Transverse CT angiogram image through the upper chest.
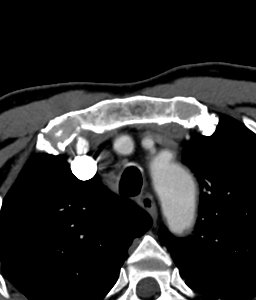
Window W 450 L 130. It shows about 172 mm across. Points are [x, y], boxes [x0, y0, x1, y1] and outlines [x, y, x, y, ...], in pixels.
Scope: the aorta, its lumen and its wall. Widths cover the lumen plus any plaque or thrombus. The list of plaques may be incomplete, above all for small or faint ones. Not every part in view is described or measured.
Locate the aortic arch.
[152, 156, 198, 234].
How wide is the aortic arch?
Cut lengthwise, about 26 mm wide.
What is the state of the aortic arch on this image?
No aneurysm, dissection or stenosis.
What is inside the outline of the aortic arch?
Contrast-filled lumen: about 210 HU. Non-calcified plaque or thrombus: outline [181, 166, 185, 166, 193, 175, 198, 191, 198, 217, 194, 226, 185, 234, 180, 234, 179, 232, 190, 224, 193, 217, 194, 185, 191, 177, 180, 167].